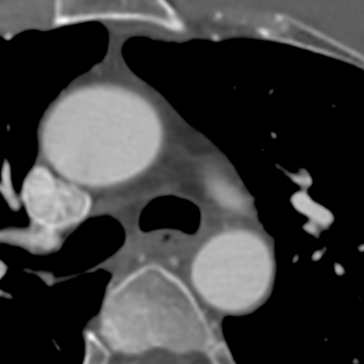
Axial CT angiography image of the chest.
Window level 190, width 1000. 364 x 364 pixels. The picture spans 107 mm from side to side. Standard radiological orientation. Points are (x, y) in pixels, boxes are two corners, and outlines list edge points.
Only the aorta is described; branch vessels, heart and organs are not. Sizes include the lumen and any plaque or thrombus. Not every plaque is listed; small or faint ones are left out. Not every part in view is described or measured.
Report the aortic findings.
Ascending aorta (43, 87)-(161, 184): no aneurysm, dissection or stenosis, short axis about 29 mm (oblique cut).
Descending aorta (192, 231)-(271, 310): unremarkable, measuring 24 by 23 mm. Patent lumen: near 390 HU.